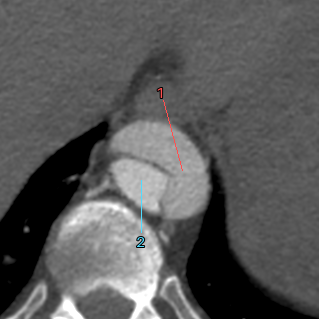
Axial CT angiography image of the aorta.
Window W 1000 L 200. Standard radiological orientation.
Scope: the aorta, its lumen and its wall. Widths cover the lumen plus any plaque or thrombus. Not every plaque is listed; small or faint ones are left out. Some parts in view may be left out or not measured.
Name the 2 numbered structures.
1. False lumen of the aorta.
2. True lumen of the aorta.
Dissection of the aorta.